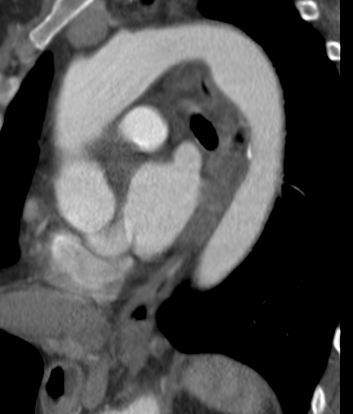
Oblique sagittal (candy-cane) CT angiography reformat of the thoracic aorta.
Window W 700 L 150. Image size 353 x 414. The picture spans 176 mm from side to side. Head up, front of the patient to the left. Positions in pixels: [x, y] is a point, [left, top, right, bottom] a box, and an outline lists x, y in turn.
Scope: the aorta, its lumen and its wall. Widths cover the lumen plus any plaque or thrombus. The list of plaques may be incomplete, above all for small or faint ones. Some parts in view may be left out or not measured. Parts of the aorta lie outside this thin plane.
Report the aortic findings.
Aorta from the ascending part to the descending thoracic part [56, 25, 280, 284]: no dissection or stenosis seen; the true width is hard to judge on this cut, up to about 31 mm wide on this picture. Calcified plaque: [76, 216]; [249, 154].